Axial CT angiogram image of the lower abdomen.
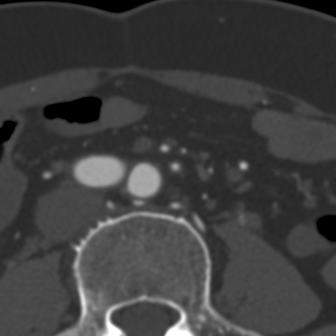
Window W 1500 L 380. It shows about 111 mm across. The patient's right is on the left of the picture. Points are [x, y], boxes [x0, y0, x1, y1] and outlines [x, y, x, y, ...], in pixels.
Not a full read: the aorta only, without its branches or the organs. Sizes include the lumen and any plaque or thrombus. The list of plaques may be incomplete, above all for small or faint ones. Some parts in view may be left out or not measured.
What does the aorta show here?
Left iliac artery [143, 180]: no dissection or stenosis seen.